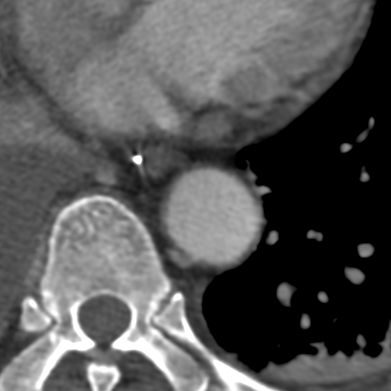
CT angiography of the chest, axial slice.
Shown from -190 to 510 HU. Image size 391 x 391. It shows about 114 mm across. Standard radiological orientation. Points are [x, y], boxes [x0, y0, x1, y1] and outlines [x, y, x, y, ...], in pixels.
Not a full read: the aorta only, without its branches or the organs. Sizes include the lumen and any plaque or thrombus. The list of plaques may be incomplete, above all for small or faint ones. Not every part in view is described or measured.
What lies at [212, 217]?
Contrast-filled lumen of the descending thoracic aorta.
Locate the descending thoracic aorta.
Outline [199, 170, 217, 170, 233, 177, 257, 208, 257, 231, 248, 247, 231, 261, 194, 259, 168, 231, 168, 206, 177, 185].
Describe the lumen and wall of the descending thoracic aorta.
Contrast-filled lumen: about 250 HU.
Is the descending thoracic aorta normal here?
Single lumen, without aneurysm or stenosis.
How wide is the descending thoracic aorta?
Measuring 28 by 25 mm.